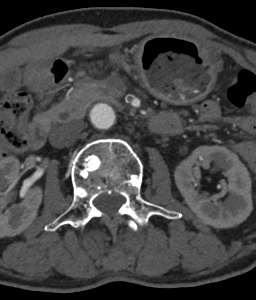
CT angiography of the abdomen, axial slice.
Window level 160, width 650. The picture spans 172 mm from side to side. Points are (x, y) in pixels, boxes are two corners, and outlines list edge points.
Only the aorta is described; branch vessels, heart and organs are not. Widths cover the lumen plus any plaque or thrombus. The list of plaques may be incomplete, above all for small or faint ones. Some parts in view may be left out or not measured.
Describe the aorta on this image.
[{"segment": "abdominal aorta", "location": "outline (99, 104) (105, 104) (113, 113) (112, 123) (107, 127) (99, 127) (92, 121) (91, 112) (94, 107)", "finding": "single lumen, without aneurysm or stenosis", "size": "about 16 mm across", "lumen": "near 290 HU"}]